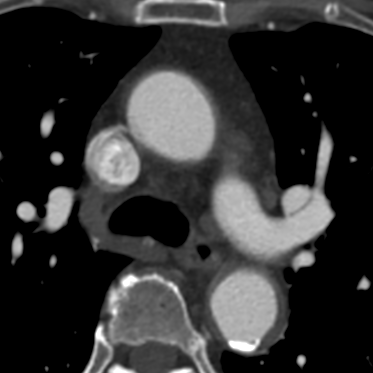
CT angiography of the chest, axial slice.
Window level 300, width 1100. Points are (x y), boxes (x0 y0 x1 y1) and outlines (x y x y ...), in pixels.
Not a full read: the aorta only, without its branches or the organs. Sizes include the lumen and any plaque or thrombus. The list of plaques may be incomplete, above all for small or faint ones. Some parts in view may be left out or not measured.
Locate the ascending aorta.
(129 72 213 159).
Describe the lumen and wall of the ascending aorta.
Patent lumen: near 520 HU.
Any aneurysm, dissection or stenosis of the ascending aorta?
Single lumen, without aneurysm or stenosis.
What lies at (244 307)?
Patent lumen of the descending thoracic aorta.
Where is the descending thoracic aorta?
(205 270 285 354).
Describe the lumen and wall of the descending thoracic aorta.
Patent lumen: (244 307), near 510 HU. Non-calcified wall material: outline (207 306 211 308 211 315 222 335 220 340 212 335 205 321), on the right side; (269 337), on the left posterior side; (281 311), on the left side. Wall calcification: (243 346), along the posterior wall.
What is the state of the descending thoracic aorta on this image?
Not aneurysmal, dissected or narrowed.